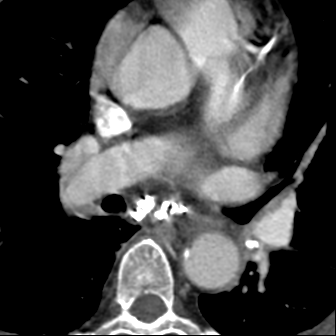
CT angiogram of the chest, axial slice.
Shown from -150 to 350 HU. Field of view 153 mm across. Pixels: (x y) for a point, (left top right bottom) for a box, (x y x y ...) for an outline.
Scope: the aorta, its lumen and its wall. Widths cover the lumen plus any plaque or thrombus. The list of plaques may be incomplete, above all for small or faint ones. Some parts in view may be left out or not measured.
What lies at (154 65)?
Contrast-filled lumen of the proximal ascending aorta.
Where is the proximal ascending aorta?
(110 22 194 107).
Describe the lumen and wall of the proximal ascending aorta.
Contrast-filled lumen: about 200 HU.
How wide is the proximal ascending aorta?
42 x 37 mm.
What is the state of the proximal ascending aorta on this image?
Wider than usual; no dissection or stenosis.
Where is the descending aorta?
(183 233 238 287).
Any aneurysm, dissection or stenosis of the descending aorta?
Single lumen, without aneurysm or stenosis.
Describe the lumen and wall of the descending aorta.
Contrast-filled lumen: about 190 HU. Calcified plaque: (186 253), along the right wall.
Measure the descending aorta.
Diameter about 25 mm.